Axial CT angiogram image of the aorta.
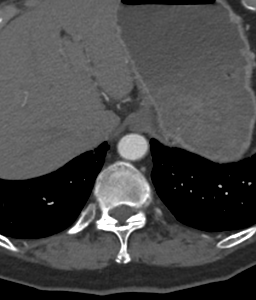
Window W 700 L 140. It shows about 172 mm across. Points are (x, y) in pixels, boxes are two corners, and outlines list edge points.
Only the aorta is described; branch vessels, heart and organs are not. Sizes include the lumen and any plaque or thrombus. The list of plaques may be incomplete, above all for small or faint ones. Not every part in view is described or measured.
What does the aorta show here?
Aorta (119, 135)-(145, 158): not aneurysmal, dissected or narrowed, diameter about 17 mm. Contrast-filled lumen: near 290 HU.